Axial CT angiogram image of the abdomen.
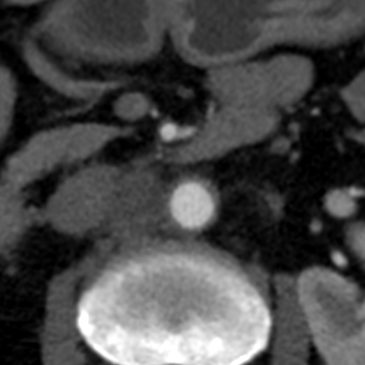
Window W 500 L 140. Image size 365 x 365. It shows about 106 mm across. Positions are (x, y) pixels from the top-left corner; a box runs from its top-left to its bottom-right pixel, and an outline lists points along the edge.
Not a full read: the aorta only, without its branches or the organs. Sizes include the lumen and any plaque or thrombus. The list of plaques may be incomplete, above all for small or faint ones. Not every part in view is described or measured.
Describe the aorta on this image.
Abdominal aorta outline (179, 176) (201, 176) (216, 188) (218, 216) (206, 231) (178, 233) (162, 217) (164, 188): no aneurysm, dissection or stenosis, about 17 mm across. Lumen: (192, 204). Non-calcified wall material: (167, 211), on the right posterior side, about 60 HU.